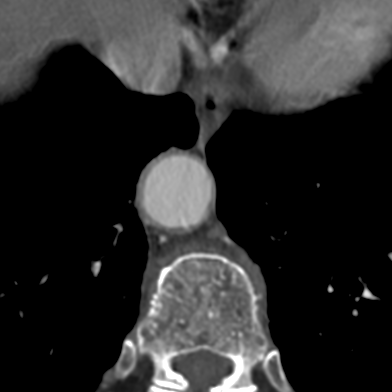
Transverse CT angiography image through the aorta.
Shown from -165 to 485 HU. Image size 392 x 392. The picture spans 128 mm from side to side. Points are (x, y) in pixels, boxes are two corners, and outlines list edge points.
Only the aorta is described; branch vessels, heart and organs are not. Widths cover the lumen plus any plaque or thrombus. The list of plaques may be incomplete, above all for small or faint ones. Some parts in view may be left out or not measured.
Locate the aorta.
Outline (169, 152) (189, 154) (199, 160) (211, 174) (215, 186) (213, 206) (206, 217) (182, 231) (168, 231) (150, 223) (135, 198) (137, 178) (144, 167).
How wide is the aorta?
26 x 26 mm.
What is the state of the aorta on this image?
Not aneurysmal, dissected or narrowed.
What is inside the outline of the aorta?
Contrast-filled lumen: outline (173, 156) (195, 160) (204, 169) (210, 185) (208, 201) (196, 223) (186, 223) (183, 219) (181, 225) (166, 225) (155, 221) (146, 209) (146, 181) (152, 169). Non-calcified plaque or thrombus: outline (157, 156) (162, 160) (151, 169) (145, 181) (145, 211) (141, 212) (135, 198) (137, 178), on the right side.